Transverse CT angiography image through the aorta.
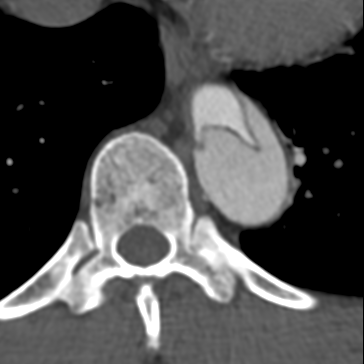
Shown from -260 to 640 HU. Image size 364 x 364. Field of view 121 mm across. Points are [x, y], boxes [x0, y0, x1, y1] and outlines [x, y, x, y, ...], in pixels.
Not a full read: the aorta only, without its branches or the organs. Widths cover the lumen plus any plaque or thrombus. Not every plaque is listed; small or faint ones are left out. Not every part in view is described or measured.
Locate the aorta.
[192, 86, 286, 223].
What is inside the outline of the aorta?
True lumen: outline [203, 86, 223, 86, 236, 97, 236, 105, 242, 110, 248, 129, 247, 141, 229, 126, 213, 126, 214, 133, 207, 139, 196, 139, 192, 99], near 410 HU. False lumen: outline [247, 104, 268, 123, 282, 151, 286, 169, 286, 194, 278, 210, 255, 223, 231, 219, 208, 196, 196, 168, 200, 154, 208, 148, 208, 138, 215, 133, 231, 139, 243, 149, 249, 147, 257, 153, 261, 150, 247, 120], near 340 HU.
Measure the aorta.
Cut lengthwise, about 28 mm wide.
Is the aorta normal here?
Dissected, with a true and a false lumen.